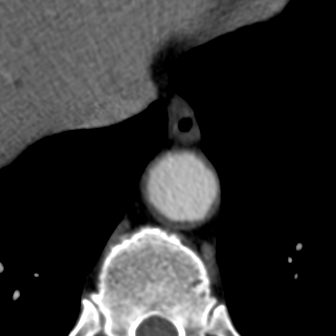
Transverse CT angiogram image through the aorta.
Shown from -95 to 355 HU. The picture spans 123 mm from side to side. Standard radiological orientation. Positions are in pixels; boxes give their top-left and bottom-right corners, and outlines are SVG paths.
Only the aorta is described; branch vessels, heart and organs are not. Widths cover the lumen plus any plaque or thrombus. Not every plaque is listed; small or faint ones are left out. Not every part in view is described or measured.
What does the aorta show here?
Aorta outline M175 150L201 155L215 169L220 181V198L215 211L194 228L172 229L159 224L150 215L142 197V182L148 168L159 157Z: mildly dilated, diameter about 29 mm. Contrast-filled lumen: (x=182, y=187), about 220 HU. Non-calcified plaque or thrombus: outline M144 189L149 193L152 205L168 219L196 221L198 225L189 229L163 226L150 215L142 197Z, on the right posterior side, about 30 HU.